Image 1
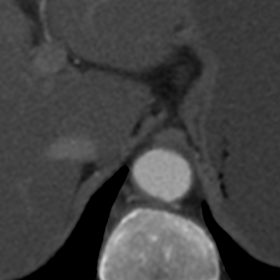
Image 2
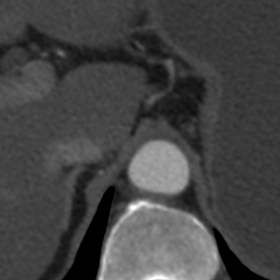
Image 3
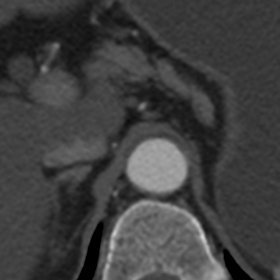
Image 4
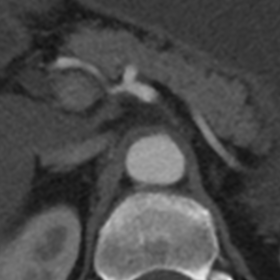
Consecutive axial CT angiography images running from head to feet.
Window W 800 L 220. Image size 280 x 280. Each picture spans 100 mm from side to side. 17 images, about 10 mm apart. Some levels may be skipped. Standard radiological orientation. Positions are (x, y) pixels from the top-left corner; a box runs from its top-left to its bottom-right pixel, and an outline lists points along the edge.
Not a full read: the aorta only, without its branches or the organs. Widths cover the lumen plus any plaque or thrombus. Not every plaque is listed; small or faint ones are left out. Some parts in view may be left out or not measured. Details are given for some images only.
Image 2. Aorta (132, 142)-(187, 192): single lumen, without aneurysm or stenosis, diameter about 19 mm.
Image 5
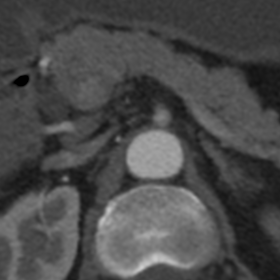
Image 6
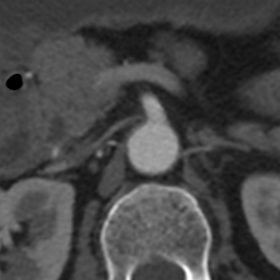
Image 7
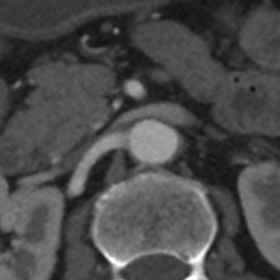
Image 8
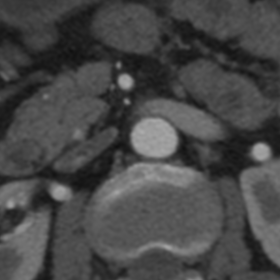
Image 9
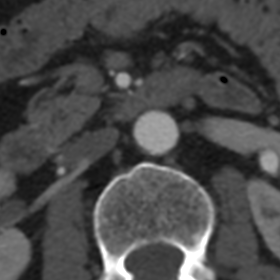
Image 8. Abdominal aorta (133, 119)-(174, 156): not aneurysmal, dissected or narrowed, measuring 16 by 13 mm.
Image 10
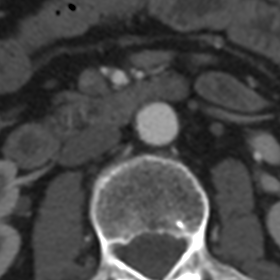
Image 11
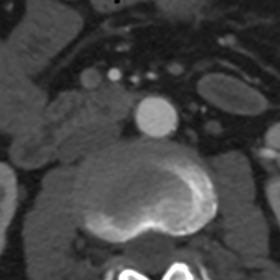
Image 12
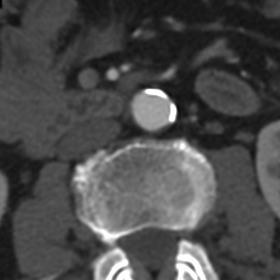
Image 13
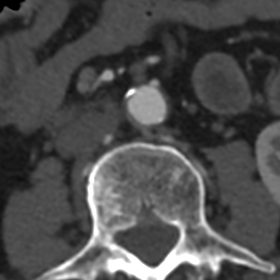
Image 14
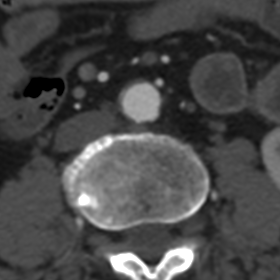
Image 11. Abdominal aorta (137, 99)-(174, 135): not aneurysmal, dissected or narrowed, about 13 mm across.
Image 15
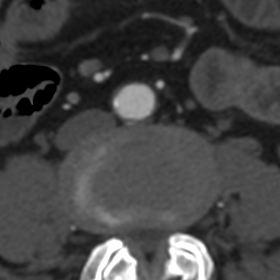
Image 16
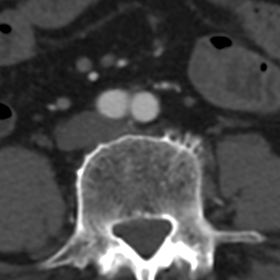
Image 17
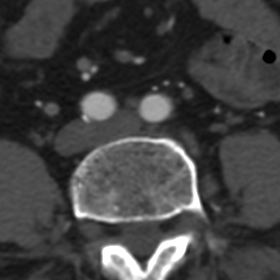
Image 16. Right iliac artery (100, 91)-(127, 115): single lumen, without aneurysm or stenosis, about 9 mm wide, cut at a slant. Left iliac artery (132, 95)-(155, 118): no aneurysm, dissection or stenosis, diameter about 9 mm.
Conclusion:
No aneurysm, dissection or stenosis on these images. Atherosclerosis, with aortic wall calcification.